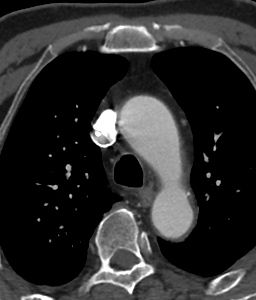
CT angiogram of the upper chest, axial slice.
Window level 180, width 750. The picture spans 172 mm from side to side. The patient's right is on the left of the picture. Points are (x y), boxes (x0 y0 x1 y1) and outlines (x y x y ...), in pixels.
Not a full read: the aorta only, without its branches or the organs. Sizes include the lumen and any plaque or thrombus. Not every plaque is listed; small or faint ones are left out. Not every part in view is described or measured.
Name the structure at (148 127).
Lumen of the aortic arch.
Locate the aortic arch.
Outline (134 97 151 97 160 102 171 116 176 129 179 154 177 185 186 194 191 209 188 227 177 236 163 234 154 224 152 217 155 200 165 187 164 179 120 130 120 112).
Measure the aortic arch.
Cut lengthwise, about 33 mm wide.
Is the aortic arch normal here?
Not aneurysmal, dissected or narrowed.
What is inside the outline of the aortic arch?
Lumen: about 300 HU.